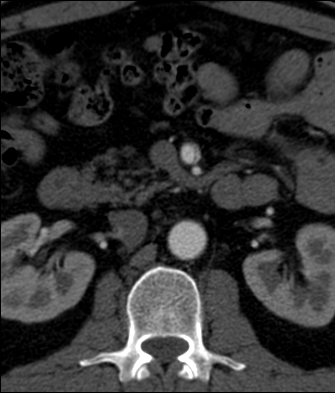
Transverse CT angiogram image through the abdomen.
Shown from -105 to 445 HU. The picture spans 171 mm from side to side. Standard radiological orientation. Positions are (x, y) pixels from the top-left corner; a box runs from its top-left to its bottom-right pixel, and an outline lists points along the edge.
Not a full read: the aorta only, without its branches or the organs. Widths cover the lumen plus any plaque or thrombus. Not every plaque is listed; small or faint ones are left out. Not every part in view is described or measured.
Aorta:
Abdominal aorta outline (181, 223) (197, 224) (205, 236) (205, 242) (193, 257) (181, 257) (170, 246) (170, 234): single lumen, without aneurysm or stenosis, diameter about 18 mm. Contrast-filled lumen: about 240 HU.
IMPRESSION
No aneurysm, dissection or stenosis here.